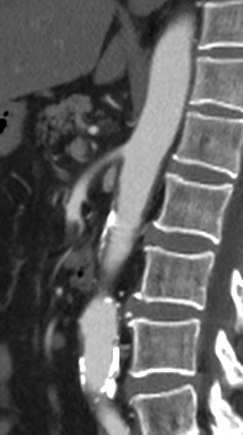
Sagittal CT angiography reformat of the abdominal aorta.
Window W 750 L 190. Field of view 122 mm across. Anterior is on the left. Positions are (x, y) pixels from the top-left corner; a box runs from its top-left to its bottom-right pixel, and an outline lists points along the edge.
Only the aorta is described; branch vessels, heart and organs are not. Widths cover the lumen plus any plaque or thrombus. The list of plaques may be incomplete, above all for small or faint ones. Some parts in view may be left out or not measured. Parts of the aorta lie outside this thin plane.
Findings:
Aorta from the diaphragm to the abdominal part outline (177, 25) (189, 25) (190, 31) (180, 116) (156, 167) (147, 192) (151, 200) (141, 226) (132, 232) (132, 243) (116, 266) (99, 266) (99, 240) (111, 195) (121, 193) (125, 145) (144, 112) (157, 49): not aneurysmal, dissected or narrowed, up to about 18 mm wide on this picture. Non-calcified wall material: (116, 196). Calcified plaque: (110, 220).
Abdominal aorta (78, 297)-(120, 401): single lumen, without aneurysm or stenosis, greatest width here about 20 mm. Contrast-filled lumen: outline (99, 299) (105, 304) (109, 302) (114, 309) (116, 335) (112, 339) (107, 377) (103, 382) (104, 385) (97, 391) (87, 383) (86, 372) (89, 370) (83, 360) (86, 337) (82, 331) (81, 319) (94, 300). Calcified plaque: (82, 368); (108, 300); (116, 357).
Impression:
No aneurysm, dissection or stenosis here. Atherosclerosis, with calcified and non-calcified wall material.